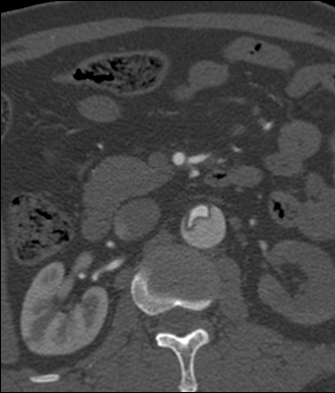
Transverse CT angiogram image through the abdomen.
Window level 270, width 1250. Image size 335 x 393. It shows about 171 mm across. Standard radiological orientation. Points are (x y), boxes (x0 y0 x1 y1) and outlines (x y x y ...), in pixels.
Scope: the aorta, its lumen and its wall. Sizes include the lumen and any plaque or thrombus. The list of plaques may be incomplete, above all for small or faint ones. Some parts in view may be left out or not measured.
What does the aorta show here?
Abdominal aorta: (181 206 224 248)
- finding: dissected, with a true and a false lumen
- size: measuring 23 by 22 mm
- true lumen: outline (195 206 206 206 211 213 205 219 197 216 195 218 199 222 190 227 187 225 187 220 189 212), on the right anterior side, about 480 HU
- false lumen: (208 233), about 280 HU